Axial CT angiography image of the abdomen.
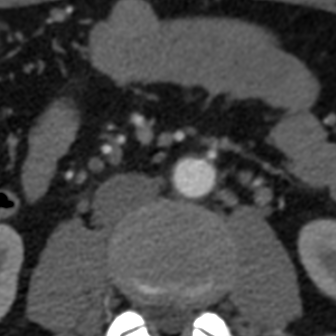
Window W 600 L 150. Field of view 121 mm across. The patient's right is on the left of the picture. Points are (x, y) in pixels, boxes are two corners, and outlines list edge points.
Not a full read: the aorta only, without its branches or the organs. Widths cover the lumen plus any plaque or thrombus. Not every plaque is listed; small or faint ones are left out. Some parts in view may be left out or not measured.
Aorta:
Abdominal aorta (174, 159)-(213, 197): normal, measuring 15 by 14 mm.
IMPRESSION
Normal aorta here.